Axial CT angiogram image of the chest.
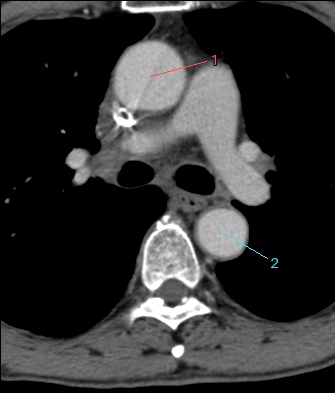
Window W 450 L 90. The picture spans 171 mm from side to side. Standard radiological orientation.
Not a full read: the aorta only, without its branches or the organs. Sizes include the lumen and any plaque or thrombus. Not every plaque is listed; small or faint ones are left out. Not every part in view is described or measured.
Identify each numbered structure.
1. Contrast-filled lumen of the ascending aorta.
2. Contrast-filled lumen of the descending aorta.
Borderline calibre of the ascending aorta.